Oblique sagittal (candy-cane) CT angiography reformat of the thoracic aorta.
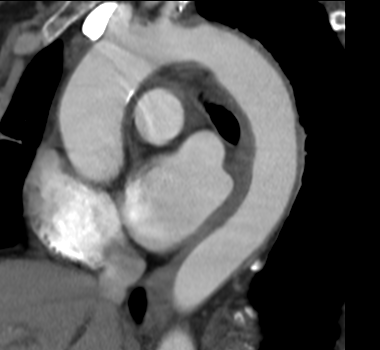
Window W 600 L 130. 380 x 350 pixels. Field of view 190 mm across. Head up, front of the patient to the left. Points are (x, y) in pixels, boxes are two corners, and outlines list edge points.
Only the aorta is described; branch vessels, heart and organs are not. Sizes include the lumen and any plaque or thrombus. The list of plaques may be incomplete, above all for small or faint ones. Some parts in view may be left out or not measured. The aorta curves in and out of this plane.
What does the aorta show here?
Aorta from the ascending part to the descending thoracic part: (58, 14)-(299, 310)
- finding: single lumen, without aneurysm or stenosis
- size: up to about 32 mm wide on this picture
- non-calcified wall material: (151, 77); (272, 63)
- wall calcification: (131, 92)